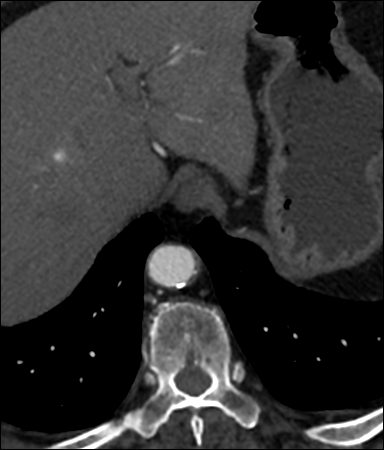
Transverse CT angiogram image through the aorta.
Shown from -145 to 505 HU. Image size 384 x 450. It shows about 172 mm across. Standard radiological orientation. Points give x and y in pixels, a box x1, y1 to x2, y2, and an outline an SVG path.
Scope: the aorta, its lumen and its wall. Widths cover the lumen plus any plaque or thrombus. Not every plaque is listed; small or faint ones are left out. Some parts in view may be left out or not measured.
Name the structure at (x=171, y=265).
Lumen of the aorta.
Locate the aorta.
Outline M167 246L184 248L191 254L192 274L183 287L162 284L150 275L153 254Z.
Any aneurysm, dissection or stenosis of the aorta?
No aneurysm, dissection or stenosis.
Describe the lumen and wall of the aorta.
Lumen: about 310 HU. Calcified plaque: (x=180, y=285), along the left posterior wall.
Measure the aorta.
About 19 mm across.